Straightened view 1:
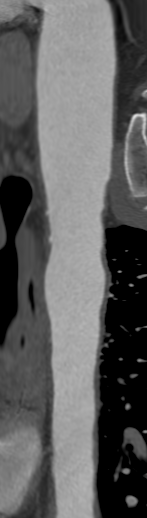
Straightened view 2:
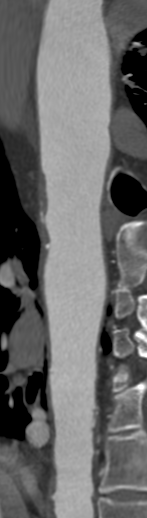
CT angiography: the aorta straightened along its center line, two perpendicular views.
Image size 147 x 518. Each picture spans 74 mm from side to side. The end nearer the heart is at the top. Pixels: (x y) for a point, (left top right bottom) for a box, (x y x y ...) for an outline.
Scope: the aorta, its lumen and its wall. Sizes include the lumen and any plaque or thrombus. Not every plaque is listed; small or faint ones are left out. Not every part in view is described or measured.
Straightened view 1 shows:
Aorta from the ascending part to the descending thoracic part outline (27 0 104 0 114 41 109 171 98 220 97 258 103 290 92 380 93 517 56 517 54 350 46 296 53 227 40 149 35 58 45 19 44 10): borderline in width in the ascending part, below aneurysm size; no dissection or stenosis, greatest width here about 38 mm.
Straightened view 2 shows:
Aorta from the ascending part to the descending thoracic part outline (51 0 102 0 100 16 111 51 108 151 97 209 104 284 93 351 94 406 99 412 91 429 92 517 57 517 53 498 56 428 45 282 51 236 37 85 39 42 45 7): borderline in width in the ascending part, below aneurysm size; no dissection or stenosis, greatest width here about 36 mm.
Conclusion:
Borderline calibre of the ascending aorta.